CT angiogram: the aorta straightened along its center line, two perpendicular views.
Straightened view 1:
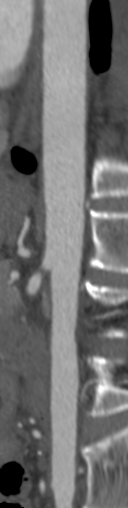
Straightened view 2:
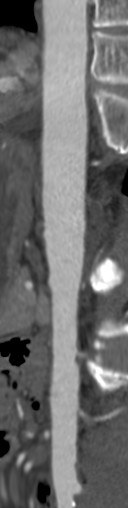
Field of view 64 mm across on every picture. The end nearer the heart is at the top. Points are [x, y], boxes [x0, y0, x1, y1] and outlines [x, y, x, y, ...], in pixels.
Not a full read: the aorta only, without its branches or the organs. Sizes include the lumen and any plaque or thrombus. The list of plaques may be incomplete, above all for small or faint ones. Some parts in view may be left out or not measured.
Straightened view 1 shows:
Aorta from the descending thoracic part to the abdominal part: outline [45, 0, 85, 1, 83, 14, 85, 32, 84, 121, 82, 122, 84, 158, 81, 205, 83, 226, 73, 326, 78, 384, 75, 396, 74, 489, 70, 507, 57, 507, 52, 487, 53, 289, 52, 269, 47, 269, 44, 263, 47, 248, 43, 72]
- finding: no aneurysm, dissection or stenosis
- size: up to about 20 mm wide on this picture
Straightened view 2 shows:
Aorta from the descending thoracic part to the abdominal part: outline [44, 0, 86, 0, 84, 224, 75, 306, 74, 355, 78, 383, 73, 468, 80, 489, 74, 494, 71, 507, 59, 507, 52, 467, 54, 320, 43, 204]
- finding: no aneurysm, dissection or stenosis
- size: up to about 20 mm wide on this picture
- wall calcification: [72, 503]
Conclusion:
No aneurysm, dissection or stenosis here. Atherosclerosis, with calcified plaque.